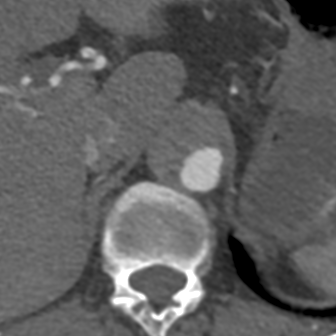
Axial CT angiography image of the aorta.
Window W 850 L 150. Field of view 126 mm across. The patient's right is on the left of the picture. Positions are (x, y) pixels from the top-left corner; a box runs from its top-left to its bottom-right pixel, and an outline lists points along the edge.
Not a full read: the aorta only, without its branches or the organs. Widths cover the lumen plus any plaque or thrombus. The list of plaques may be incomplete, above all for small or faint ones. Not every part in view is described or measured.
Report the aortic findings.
Aorta (150, 114)-(223, 190): dissection, with two lumens, 30 x 28 mm. True lumen: outline (206, 147) (216, 148) (221, 154) (217, 179) (209, 189) (189, 189) (181, 180) (184, 161) (193, 152), on the left posterior side. False lumen: (177, 139), along the right anterior wall, about 70 HU.